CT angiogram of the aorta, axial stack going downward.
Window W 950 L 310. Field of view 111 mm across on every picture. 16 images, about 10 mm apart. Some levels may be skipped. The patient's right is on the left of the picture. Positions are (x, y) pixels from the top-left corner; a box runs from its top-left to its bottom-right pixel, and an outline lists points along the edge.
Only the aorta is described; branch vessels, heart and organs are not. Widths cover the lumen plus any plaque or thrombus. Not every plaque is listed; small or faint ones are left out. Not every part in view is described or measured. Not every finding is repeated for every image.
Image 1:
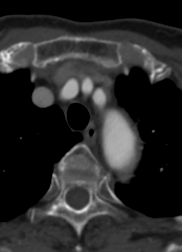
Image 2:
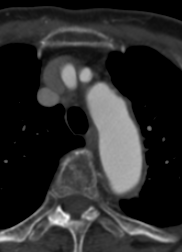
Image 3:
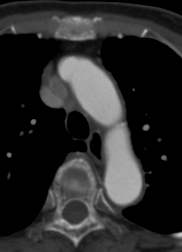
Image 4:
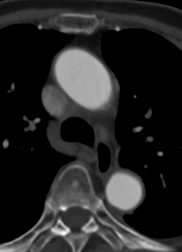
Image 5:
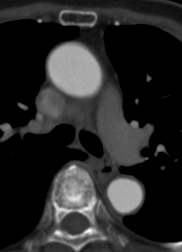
Image 4. Ascending aorta (54, 49)-(112, 109): single lumen, without aneurysm or stenosis, short axis about 29 mm (oblique cut). Descending aorta (106, 173)-(142, 210): not aneurysmal, dissected or narrowed, measuring 24 by 22 mm.
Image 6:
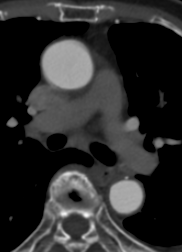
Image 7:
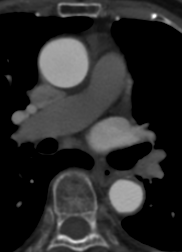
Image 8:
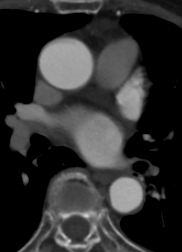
Image 6. Ascending aorta (41, 40)-(93, 89): not aneurysmal, dissected or narrowed, about 32 mm across. Descending aorta (109, 179)-(142, 213): not aneurysmal, dissected or narrowed, 22 x 21 mm.
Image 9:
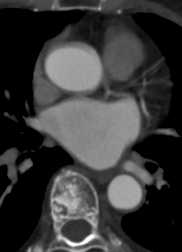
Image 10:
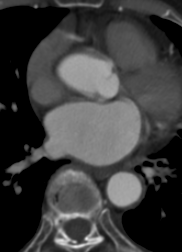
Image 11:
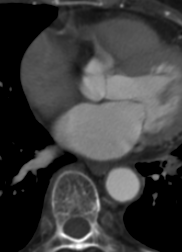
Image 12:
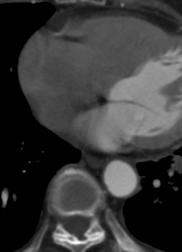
Image 12. Descending aorta (104, 161)-(137, 196): single lumen, without aneurysm or stenosis, measuring 23 by 20 mm.
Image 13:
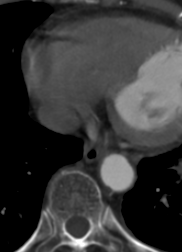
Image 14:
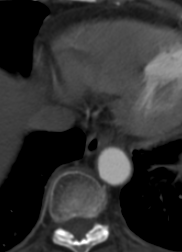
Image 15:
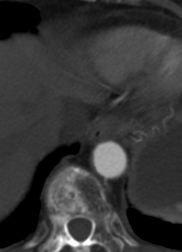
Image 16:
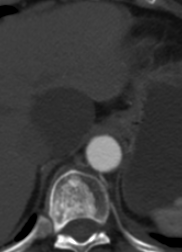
Image 16. Aorta (86, 135)-(121, 172): single lumen, without aneurysm or stenosis, about 23 mm across.
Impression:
In the parts described, no aneurysm, dissection or stenosis on these images.